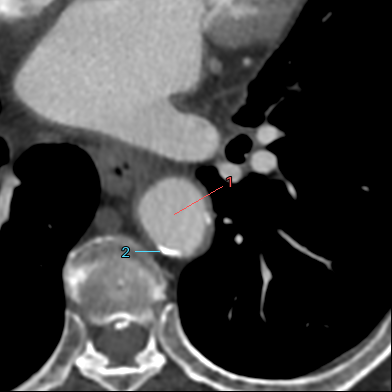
Transverse CT angiogram image through the chest.
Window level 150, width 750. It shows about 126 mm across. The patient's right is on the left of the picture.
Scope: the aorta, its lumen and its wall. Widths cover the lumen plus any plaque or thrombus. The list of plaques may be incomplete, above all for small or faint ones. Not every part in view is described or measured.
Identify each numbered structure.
1. Lumen of the descending aorta.
2. Calcified plaque in the descending aorta.
No aneurysm, dissection or stenosis here. Atherosclerosis, with calcified plaque.